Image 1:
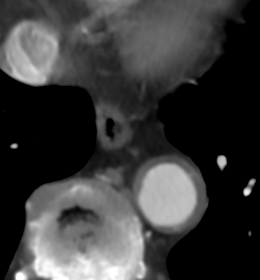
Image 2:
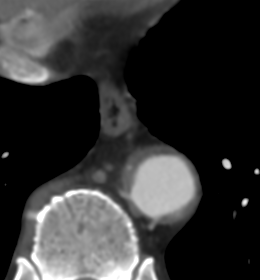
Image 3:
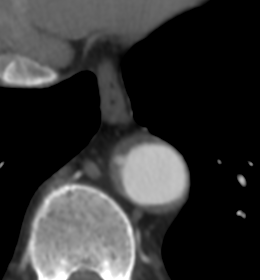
Consecutive axial CT angiography images running from head to feet.
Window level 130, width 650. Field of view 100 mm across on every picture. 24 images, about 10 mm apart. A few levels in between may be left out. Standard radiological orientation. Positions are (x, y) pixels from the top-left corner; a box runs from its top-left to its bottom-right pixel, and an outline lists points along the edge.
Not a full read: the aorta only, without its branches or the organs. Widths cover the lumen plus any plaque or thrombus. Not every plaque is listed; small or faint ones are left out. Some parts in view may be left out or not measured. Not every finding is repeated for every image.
Image 3. Descending thoracic aorta (111, 135)-(188, 212): not aneurysmal, dissected or narrowed, about 25 mm wide, cut at a slant. Lumen: (154, 174). Non-calcified plaque or thrombus: (124, 149), on the right anterior side; (156, 208), on the posterior side.
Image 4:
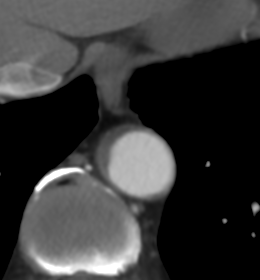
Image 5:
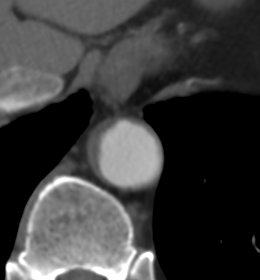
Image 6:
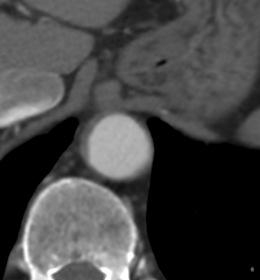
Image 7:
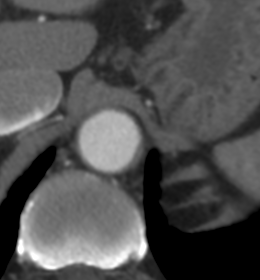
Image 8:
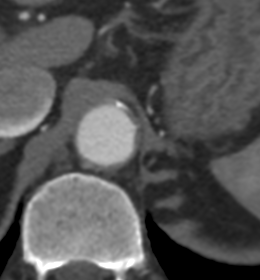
Image 8. Aorta (78, 105)-(138, 163): no aneurysm, dissection or stenosis, about 23 mm across.
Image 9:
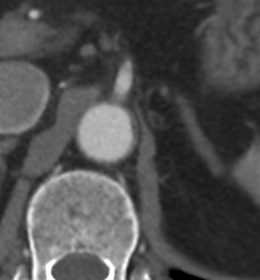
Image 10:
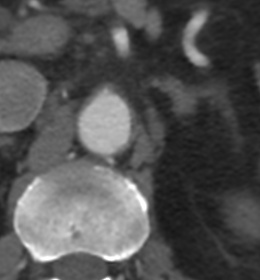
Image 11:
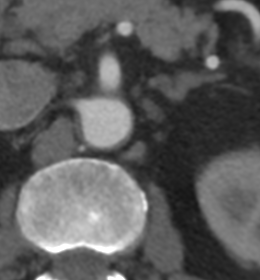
Image 9. Aorta (79, 105)-(136, 162): single lumen, without aneurysm or stenosis, diameter about 22 mm.
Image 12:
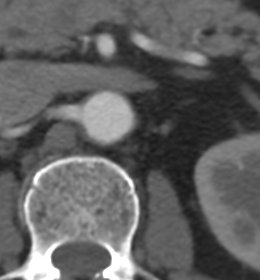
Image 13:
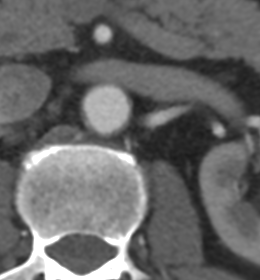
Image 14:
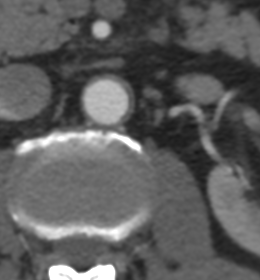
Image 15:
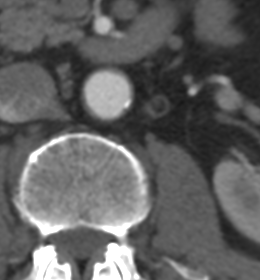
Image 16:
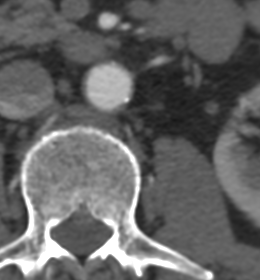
Image 15. Abdominal aorta (85, 70)-(131, 116): single lumen, without aneurysm or stenosis, measuring 18 by 18 mm.
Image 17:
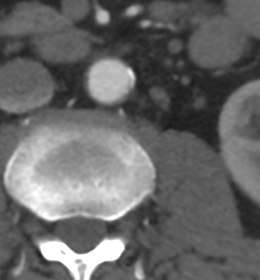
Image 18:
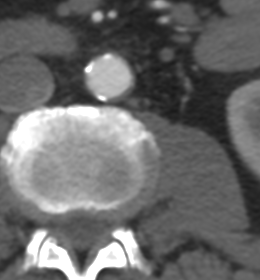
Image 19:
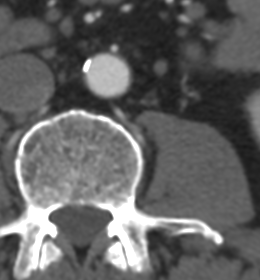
Image 19. Abdominal aorta (85, 55)-(127, 95): no aneurysm, dissection or stenosis, about 16 mm across. Calcified plaque: (86, 66), on the right anterior side.
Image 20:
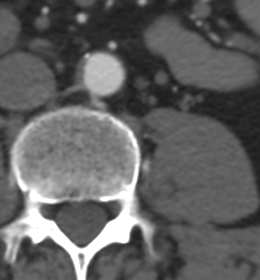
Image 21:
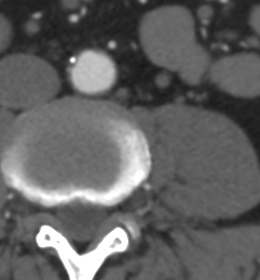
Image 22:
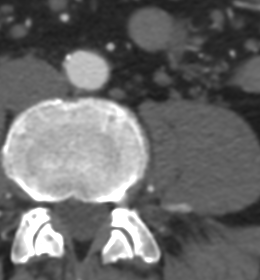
Image 22. Abdominal aorta (64, 51)-(106, 88): single lumen, without aneurysm or stenosis, short axis about 14 mm (oblique cut).
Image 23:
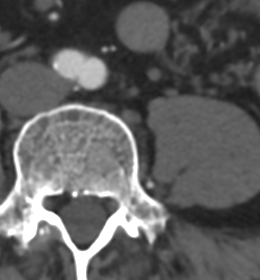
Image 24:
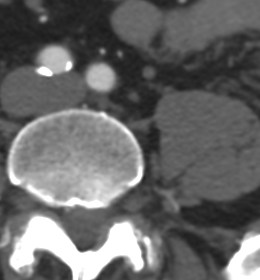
Image 24. Left iliac artery (86, 65)-(113, 90): not aneurysmal, dissected or narrowed, diameter about 10 mm.
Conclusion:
No aneurysm, dissection or stenosis on these images. Atherosclerosis, with calcified and non-calcified wall material.